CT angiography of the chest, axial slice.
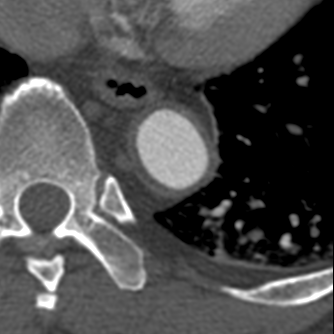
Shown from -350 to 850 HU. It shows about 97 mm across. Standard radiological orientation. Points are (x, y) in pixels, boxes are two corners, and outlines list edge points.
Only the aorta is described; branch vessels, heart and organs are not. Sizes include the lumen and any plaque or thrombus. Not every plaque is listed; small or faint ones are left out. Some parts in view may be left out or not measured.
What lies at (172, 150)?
Lumen of the descending aorta.
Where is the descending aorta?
(139, 111)-(207, 188).
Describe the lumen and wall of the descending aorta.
Lumen: near 490 HU.
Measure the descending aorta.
About 18 mm wide, cut at a slant.
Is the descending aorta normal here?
No aneurysm, dissection or stenosis.